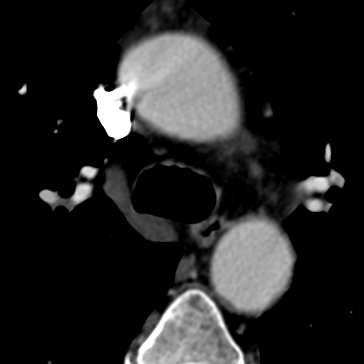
Transverse CT angiogram image through the chest.
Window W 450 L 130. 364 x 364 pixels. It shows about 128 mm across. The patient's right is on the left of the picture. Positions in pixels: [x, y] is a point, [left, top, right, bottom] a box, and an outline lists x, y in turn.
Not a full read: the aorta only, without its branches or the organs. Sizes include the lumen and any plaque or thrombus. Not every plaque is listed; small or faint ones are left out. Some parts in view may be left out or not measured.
FINDINGS
Ascending aorta [120, 37, 233, 137]: no aneurysm, dissection or stenosis, short axis about 32 mm (oblique cut).
Descending thoracic aorta [213, 222, 288, 308]: no aneurysm, dissection or stenosis, short axis about 26 mm (oblique cut). Lumen: near 200 HU.
Summary:
No aneurysm, dissection or stenosis here.